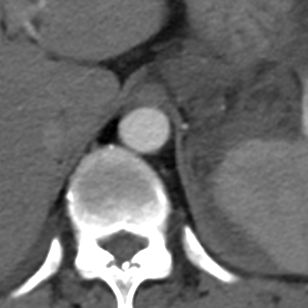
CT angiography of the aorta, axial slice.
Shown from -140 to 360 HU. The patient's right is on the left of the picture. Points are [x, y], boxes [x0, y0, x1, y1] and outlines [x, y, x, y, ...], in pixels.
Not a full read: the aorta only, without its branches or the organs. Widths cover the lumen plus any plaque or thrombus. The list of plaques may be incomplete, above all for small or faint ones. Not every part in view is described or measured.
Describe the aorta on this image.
[{"segment": "aorta", "location": "[120, 109, 166, 150]", "finding": "not aneurysmal, dissected or narrowed"}]